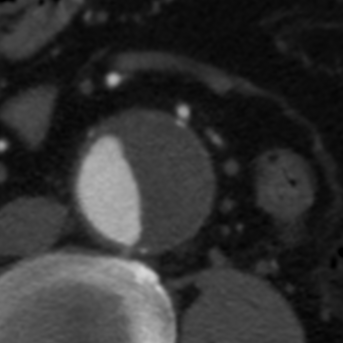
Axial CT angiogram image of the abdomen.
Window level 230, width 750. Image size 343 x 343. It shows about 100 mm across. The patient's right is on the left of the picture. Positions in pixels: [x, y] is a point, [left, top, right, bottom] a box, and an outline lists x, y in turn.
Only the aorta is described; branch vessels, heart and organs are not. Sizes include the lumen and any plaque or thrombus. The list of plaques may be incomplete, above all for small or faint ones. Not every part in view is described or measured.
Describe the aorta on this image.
Abdominal aorta [79, 112, 211, 247]: aneurysmal, about 39 mm across. Contrast-filled lumen: outline [104, 138, 117, 143, 138, 194, 140, 230, 130, 245, 102, 233, 81, 205, 79, 177, 83, 162], along the right wall, about 350 HU. Non-calcified plaque or thrombus: [170, 174], along the left wall.